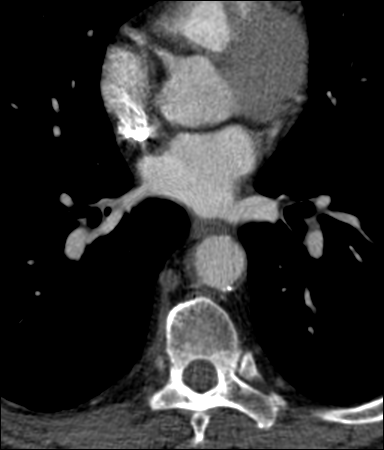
Axial CT angiography image of the chest.
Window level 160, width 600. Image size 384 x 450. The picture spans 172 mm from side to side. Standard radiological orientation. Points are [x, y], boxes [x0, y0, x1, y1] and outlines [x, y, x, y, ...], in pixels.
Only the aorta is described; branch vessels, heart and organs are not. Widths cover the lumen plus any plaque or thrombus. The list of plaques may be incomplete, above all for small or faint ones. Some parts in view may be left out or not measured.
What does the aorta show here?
Proximal ascending aorta [158, 75, 228, 126]: no aneurysm, dissection or stenosis, about 23 mm wide, cut at a slant.
Descending aorta [189, 237, 242, 290]: not aneurysmal, dissected or narrowed, diameter about 25 mm. Patent lumen: [219, 261], near 220 HU. Non-calcified wall material: outline [192, 254, 195, 254, 194, 264, 201, 281, 195, 279, 189, 270, 189, 258], on the right side; [236, 283], on the left posterior side. Wall calcification: [229, 288], along the posterior wall.